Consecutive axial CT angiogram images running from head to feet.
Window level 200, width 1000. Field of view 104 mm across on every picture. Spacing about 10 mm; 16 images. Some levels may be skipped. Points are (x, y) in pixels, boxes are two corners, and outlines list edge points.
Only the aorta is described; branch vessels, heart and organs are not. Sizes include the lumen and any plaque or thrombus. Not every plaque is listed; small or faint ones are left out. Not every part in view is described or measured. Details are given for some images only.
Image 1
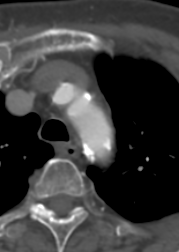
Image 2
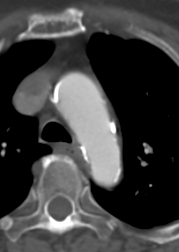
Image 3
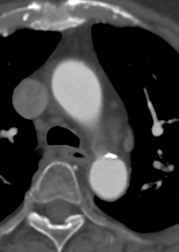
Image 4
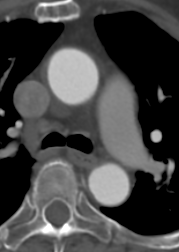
Image 1. Aortic arch (65, 86)-(111, 160): no aneurysm, dissection or stenosis, cut lengthwise, about 18 mm wide. Calcified plaque: (87, 150); (88, 96); (107, 145).
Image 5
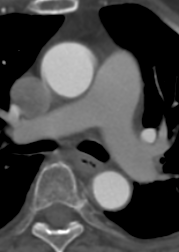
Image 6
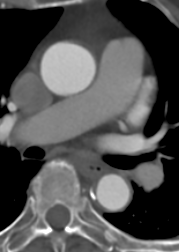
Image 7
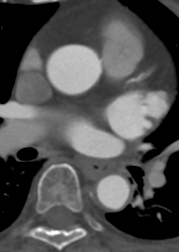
Image 6. Ascending aorta (40, 42)-(95, 95): single lumen, without aneurysm or stenosis, measuring 32 by 31 mm. Descending thoracic aorta (90, 175)-(128, 211): not aneurysmal, dissected or narrowed, measuring 23 by 21 mm. Calcified plaque: (92, 195), on the right side.
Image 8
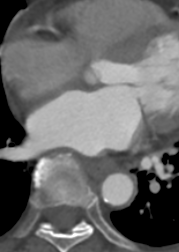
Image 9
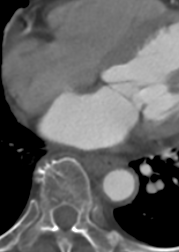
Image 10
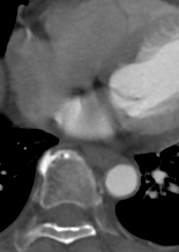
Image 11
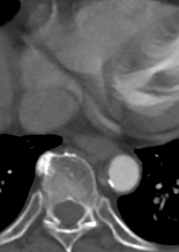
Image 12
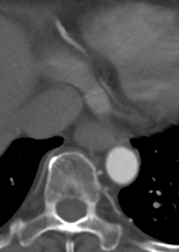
Image 12. Aorta (106, 147)-(137, 183): no aneurysm, dissection or stenosis, measuring 22 by 18 mm.
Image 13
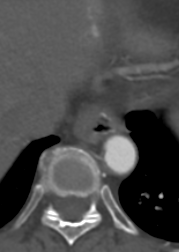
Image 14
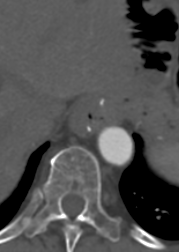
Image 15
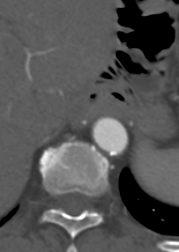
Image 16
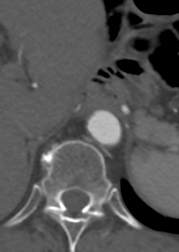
Image 15. Aorta (94, 118)-(126, 155): single lumen, without aneurysm or stenosis, about 18 mm wide, cut at a slant. Calcified plaque: (112, 153), along the posterior wall.
Summary:
No aneurysm, dissection or stenosis on these images. Atherosclerosis, with calcified plaque.